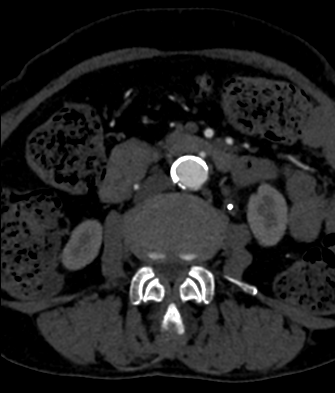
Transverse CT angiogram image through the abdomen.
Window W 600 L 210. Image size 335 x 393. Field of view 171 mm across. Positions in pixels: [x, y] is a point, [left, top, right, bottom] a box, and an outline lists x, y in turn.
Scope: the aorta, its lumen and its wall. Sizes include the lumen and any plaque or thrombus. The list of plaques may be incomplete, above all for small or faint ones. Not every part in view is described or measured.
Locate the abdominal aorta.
[172, 155, 207, 189].
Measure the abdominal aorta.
About 18 mm across.
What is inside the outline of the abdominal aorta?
Patent lumen: [192, 174], near 320 HU. Calcified plaque: [173, 174], along the right wall.
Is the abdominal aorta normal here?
No aneurysm, dissection or stenosis.